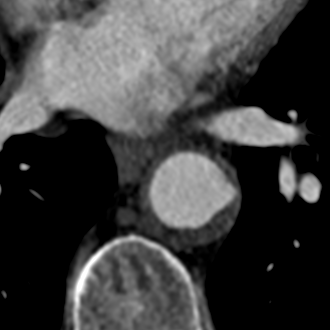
Transverse CT angiography image through the chest.
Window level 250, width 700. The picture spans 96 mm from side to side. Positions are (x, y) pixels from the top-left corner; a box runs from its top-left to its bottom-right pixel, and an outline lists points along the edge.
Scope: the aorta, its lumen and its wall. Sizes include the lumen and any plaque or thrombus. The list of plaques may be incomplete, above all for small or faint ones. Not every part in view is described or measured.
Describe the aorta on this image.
Descending aorta outline (182, 148) (206, 148) (224, 157) (241, 184) (241, 206) (236, 218) (213, 239) (175, 239) (156, 224) (147, 206) (147, 183) (152, 171) (164, 157): no aneurysm, dissection or stenosis, about 28 mm across. Patent lumen: outline (180, 153) (201, 155) (213, 162) (234, 190) (231, 200) (195, 226) (166, 223) (150, 198) (156, 172) (169, 157), about 350 HU. Non-calcified wall material: (220, 221), on the posterior side; (227, 172), on the left anterior side.